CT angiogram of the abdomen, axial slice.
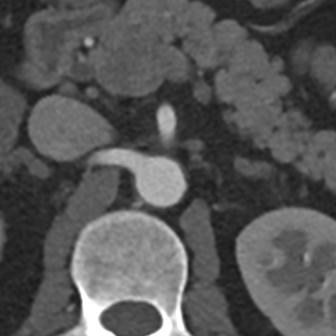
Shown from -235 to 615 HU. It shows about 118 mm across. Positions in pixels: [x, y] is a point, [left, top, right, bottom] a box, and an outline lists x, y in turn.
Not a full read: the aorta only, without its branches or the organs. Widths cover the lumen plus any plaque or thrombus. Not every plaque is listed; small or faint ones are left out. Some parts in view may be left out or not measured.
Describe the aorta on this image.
Abdominal aorta outline [143, 157, 165, 157, 179, 167, 183, 175, 183, 191, 172, 204, 158, 206, 140, 196, 134, 164]: no aneurysm, dissection or stenosis, 19 x 16 mm. Contrast-filled lumen: near 330 HU.